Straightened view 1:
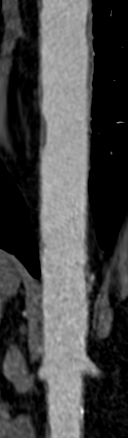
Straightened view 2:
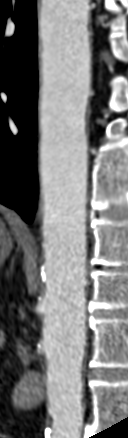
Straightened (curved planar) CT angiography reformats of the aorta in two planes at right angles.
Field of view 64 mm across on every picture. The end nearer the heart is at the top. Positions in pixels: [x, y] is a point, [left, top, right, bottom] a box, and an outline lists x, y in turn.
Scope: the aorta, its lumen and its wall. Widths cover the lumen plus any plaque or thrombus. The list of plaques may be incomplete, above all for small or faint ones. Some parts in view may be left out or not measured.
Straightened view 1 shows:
Aorta from the descending thoracic part to the abdominal part [38, 0, 92, 437]: not aneurysmal, dissected or narrowed, greatest width here about 25 mm. Non-calcified wall material: [44, 132]; [89, 68]. Wall calcification: [81, 411].
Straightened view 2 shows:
Aorta from the descending thoracic part to the abdominal part [36, 0, 90, 437]: not aneurysmal, dissected or narrowed, greatest width here about 24 mm. Wall calcification: [43, 274]; [47, 432].
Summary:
No aneurysm, dissection or stenosis here. Atherosclerosis, with calcified and non-calcified wall material.